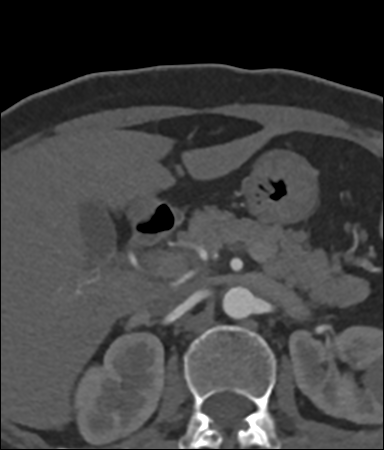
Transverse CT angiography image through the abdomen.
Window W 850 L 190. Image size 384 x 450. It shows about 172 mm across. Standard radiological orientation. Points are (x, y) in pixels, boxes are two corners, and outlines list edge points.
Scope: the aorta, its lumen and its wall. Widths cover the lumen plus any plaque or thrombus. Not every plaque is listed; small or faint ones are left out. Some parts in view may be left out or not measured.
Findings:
Abdominal aorta outline (233, 288) (247, 290) (257, 300) (257, 308) (245, 315) (231, 315) (225, 309) (225, 296): single lumen, without aneurysm or stenosis, measuring 15 by 12 mm.
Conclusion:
No aneurysm, dissection or stenosis here.